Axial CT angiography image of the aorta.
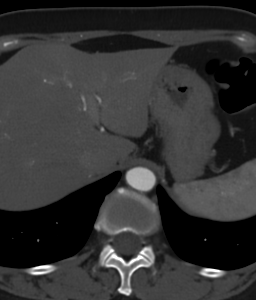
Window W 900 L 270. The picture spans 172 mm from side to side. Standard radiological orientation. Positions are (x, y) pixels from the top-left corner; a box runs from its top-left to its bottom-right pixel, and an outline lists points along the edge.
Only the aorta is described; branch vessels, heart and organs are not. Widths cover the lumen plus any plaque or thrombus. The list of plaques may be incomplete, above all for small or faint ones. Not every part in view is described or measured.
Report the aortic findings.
[{"segment": "aorta", "location": "(126, 167)-(155, 190)", "finding": "no aneurysm, dissection or stenosis", "size": "about 16 mm wide, cut at a slant", "lumen": "about 420 HU"}]